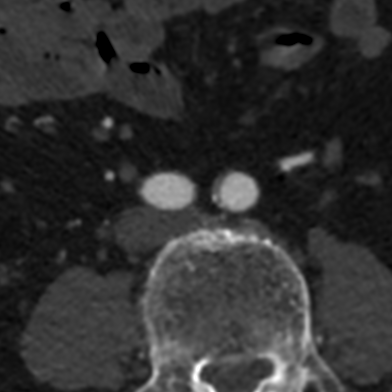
CT angiography of the lower abdomen, axial slice.
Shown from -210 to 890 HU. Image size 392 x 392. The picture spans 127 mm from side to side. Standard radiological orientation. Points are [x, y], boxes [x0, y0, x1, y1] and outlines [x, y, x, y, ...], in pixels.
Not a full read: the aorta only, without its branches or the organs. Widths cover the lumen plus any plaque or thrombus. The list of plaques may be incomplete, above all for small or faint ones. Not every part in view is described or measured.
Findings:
Left iliac artery [235, 192]: no dissection or stenosis seen.
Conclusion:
No dissection or stenosis here.